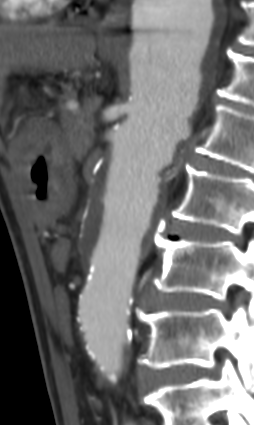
CT angiography of the abdomen, sagittal view.
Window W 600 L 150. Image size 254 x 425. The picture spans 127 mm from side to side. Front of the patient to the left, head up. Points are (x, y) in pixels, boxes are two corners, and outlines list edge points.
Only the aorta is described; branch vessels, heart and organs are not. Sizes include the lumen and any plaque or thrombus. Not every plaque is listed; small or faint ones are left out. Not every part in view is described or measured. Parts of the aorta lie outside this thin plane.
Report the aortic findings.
Aorta from the descending thoracic part to the abdominal part: (81, 0)-(226, 278)
- finding: aneurysmal
- size: up to about 43 mm wide on this picture
- contrast-filled lumen: outline (135, 0) (211, 0) (212, 22) (198, 67) (196, 104) (187, 117) (189, 134) (157, 173) (159, 190) (136, 270) (123, 276) (90, 262) (105, 211) (111, 133) (127, 129) (122, 123) (131, 98) (132, 22) (141, 13) (132, 10), near 250 HU
- non-calcified wall material: outline (105, 173) (107, 180) (102, 199) (104, 205) (102, 222) (90, 261) (87, 263) (81, 246) (82, 227) (84, 224) (89, 227) (94, 215) (87, 216) (85, 209) (89, 205) (91, 183) (95, 179) (100, 180); outline (165, 165) (170, 167) (165, 175) (167, 178) (163, 180) (166, 183) (163, 187) (164, 206) (156, 217) (155, 228) (149, 233) (150, 240) (145, 245) (147, 253) (139, 264) (141, 240) (150, 226) (153, 207) (160, 190) (158, 183) (161, 179) (158, 173); outline (212, 0) (224, 0) (223, 9) (226, 13) (220, 25) (223, 27) (219, 40) (221, 46) (216, 50) (218, 53) (213, 70) (217, 76) (212, 80) (211, 85) (206, 87) (211, 98) (199, 99) (201, 79) (199, 67) (211, 33)
Abdominal aorta: (78, 269)-(138, 386)
- finding: mildly dilated
- size: greatest width here about 26 mm
- contrast-filled lumen: outline (102, 272) (134, 278) (126, 321) (129, 327) (127, 341) (122, 345) (121, 366) (116, 377) (109, 375) (95, 353) (91, 345) (94, 340) (85, 337) (90, 331) (86, 315) (78, 320) (79, 296) (87, 283) (98, 286), near 250 HU
- non-calcified wall material: (127, 352), about 60 HU